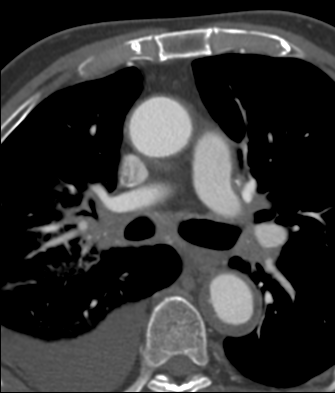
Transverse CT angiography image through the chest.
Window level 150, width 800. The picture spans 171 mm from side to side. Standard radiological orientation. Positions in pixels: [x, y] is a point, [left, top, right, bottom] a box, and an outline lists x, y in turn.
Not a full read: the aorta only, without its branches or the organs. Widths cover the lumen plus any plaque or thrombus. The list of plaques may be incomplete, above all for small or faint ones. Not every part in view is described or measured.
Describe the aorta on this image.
[{"segment": "ascending aorta", "location": "outline [155, 97, 174, 98, 183, 102, 190, 109, 194, 118, 194, 131, 190, 141, 179, 150, 163, 156, 151, 156, 136, 151, 126, 135, 126, 122, 131, 111, 136, 106]", "finding": "not aneurysmal, dissected or narrowed", "size": "diameter about 33 mm", "patent lumen": "about 360 HU"},
{"segment": "descending aorta", "location": "outline [224, 271, 237, 272, 247, 278, 260, 302, 256, 320, 241, 332, 227, 333, 216, 329, 207, 320, 200, 304, 200, 295, 207, 280]", "finding": "mild dilatation", "size": "diameter about 31 mm", "patent lumen": "[231, 299], about 320 HU", "non-calcified plaque or thrombus": "[211, 314], nearly circumferential"}]